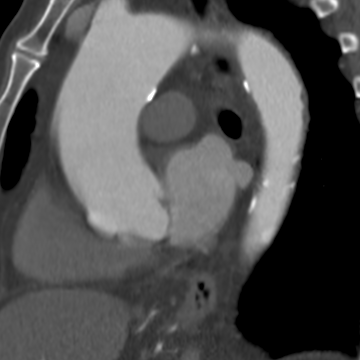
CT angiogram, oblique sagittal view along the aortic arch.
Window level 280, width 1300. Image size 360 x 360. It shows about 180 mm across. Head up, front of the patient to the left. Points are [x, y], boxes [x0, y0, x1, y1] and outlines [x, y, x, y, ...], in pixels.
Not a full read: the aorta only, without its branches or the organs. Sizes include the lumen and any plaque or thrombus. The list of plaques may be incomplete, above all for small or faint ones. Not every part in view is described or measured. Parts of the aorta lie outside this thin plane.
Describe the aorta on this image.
Aorta from the ascending part to the arch [53, 12, 178, 199]: aneurysm, greatest width here about 43 mm. Calcified plaque: [150, 97].
Aorta from the arch to the descending thoracic part outline [244, 30, 279, 50, 306, 100, 289, 199, 275, 234, 252, 254, 244, 241, 251, 198, 264, 171, 266, 133, 243, 86, 237, 44, 213, 38, 225, 31, 236, 39]: not aneurysmal, dissected or narrowed, up to about 25 mm wide on this picture. Non-calcified wall material: [303, 97]. Calcified plaque: [246, 85]; [253, 203]; [265, 183].